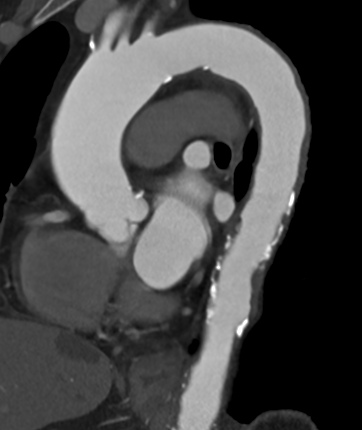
CT angiography, oblique sagittal view along the aortic arch.
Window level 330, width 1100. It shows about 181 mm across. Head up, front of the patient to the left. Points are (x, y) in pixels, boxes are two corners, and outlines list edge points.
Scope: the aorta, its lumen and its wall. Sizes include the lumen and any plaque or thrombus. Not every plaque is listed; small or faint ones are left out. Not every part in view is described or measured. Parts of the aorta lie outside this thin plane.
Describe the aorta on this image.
Aorta from the ascending part to the diaphragm: (50, 21)-(305, 429)
- finding: slightly wide in the ascending part (borderline), with no dissection or stenosis
- size: greatest width here about 37 mm
- non-calcified plaque or thrombus: outline (256, 270) (259, 270) (261, 274) (258, 284) (253, 288) (252, 276)
- wall calcification: (92, 46); (168, 78); (213, 288); (239, 331); (268, 248); (292, 198)